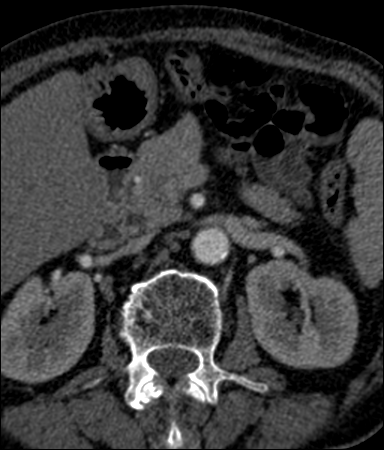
Axial CT angiography image of the aorta.
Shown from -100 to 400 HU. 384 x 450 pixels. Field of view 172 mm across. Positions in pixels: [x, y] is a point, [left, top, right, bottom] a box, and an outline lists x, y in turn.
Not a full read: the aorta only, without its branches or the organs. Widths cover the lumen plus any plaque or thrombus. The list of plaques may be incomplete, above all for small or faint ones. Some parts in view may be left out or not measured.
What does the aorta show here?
Aorta: outline [213, 227, 220, 227, 225, 232, 228, 250, 227, 255, 219, 263, 207, 264, 192, 252, 192, 240, 204, 228]
- finding: no aneurysm, dissection or stenosis
- size: measuring 17 by 16 mm
- wall calcification: [223, 255], along the left posterior wall